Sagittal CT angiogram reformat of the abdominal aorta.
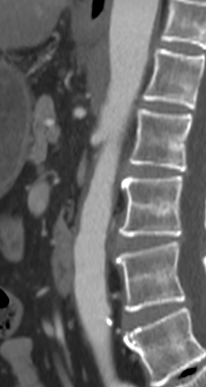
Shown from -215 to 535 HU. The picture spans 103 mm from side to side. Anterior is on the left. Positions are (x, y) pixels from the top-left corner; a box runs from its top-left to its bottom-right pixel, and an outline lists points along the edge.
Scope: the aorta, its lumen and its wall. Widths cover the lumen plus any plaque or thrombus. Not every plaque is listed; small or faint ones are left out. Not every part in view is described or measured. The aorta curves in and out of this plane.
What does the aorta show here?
Aorta from the descending thoracic part to the abdominal part outline (112, 0) (160, 0) (160, 10) (156, 38) (115, 167) (117, 193) (104, 261) (111, 322) (107, 327) (109, 358) (98, 358) (75, 295) (73, 226) (96, 155) (102, 99) (108, 97) (110, 87) (106, 52): no aneurysm, dissection or stenosis, up to about 24 mm wide on this picture. Non-calcified wall material: (76, 228); (87, 188); (123, 137). Wall calcification: (109, 322).